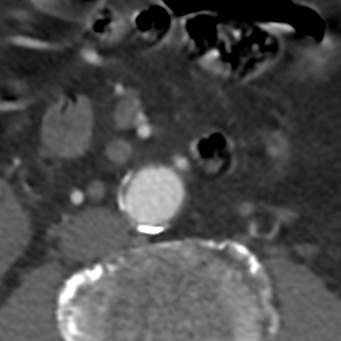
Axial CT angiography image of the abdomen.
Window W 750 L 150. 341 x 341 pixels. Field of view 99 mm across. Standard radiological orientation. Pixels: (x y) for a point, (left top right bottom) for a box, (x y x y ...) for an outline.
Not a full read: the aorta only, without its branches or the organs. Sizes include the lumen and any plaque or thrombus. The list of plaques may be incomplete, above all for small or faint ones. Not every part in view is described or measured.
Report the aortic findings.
Abdominal aorta outline (149 165 170 167 184 186 182 205 161 233 135 228 118 207 123 177 130 170): not aneurysmal, dissected or narrowed, about 20 mm across. Contrast-filled lumen: about 330 HU. Calcified plaque: (147 229), on the posterior side.